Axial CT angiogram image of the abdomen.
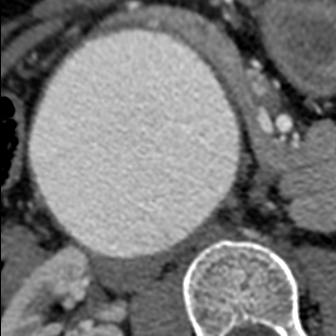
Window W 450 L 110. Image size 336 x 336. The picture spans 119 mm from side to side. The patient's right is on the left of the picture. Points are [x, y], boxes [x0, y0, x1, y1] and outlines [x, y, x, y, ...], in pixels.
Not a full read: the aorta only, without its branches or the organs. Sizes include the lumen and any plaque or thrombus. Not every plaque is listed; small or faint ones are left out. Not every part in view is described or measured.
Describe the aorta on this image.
Abdominal aorta [28, 28, 239, 257]: aneurysmal, about 78 mm across. Patent lumen: near 210 HU.